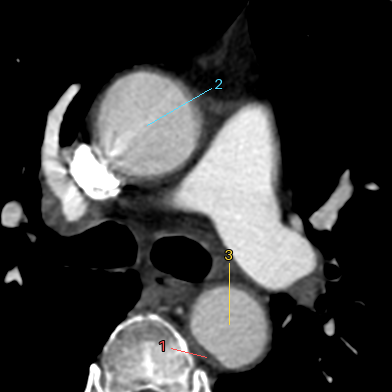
CT angiogram of the chest, axial slice.
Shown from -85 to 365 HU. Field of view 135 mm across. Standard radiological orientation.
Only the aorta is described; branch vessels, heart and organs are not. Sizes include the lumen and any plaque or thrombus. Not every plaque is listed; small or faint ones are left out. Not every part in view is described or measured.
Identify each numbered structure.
1. Non-calcified wall material in the descending aorta.
2. Contrast-filled lumen of the ascending aorta.
3. Contrast-filled lumen of the descending aorta.
Borderline calibre of the ascending aorta. Atherosclerosis, with non-calcified plaque or thrombus.